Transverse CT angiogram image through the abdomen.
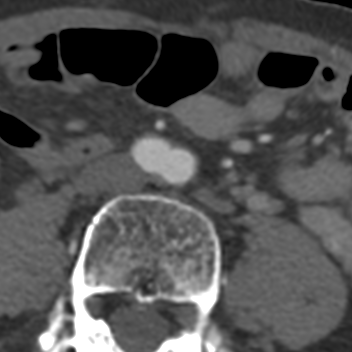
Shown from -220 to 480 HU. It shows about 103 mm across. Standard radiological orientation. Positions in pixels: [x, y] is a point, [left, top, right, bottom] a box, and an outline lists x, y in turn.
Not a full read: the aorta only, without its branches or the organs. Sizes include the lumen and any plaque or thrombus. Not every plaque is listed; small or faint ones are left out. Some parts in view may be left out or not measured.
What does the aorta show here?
Abdominal aorta: [133, 138, 194, 183]
- finding: not aneurysmal, dissected or narrowed
- size: short axis about 10 mm, close to where it divides